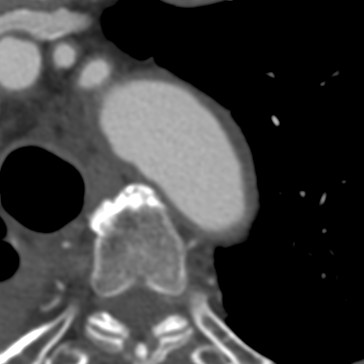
CT angiography of the upper chest, axial slice.
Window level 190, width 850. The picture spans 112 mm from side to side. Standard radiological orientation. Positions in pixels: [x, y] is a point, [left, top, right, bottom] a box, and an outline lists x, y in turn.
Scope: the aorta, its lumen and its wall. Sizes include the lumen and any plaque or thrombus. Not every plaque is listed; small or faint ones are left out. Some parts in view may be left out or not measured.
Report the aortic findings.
[{"segment": "aortic arch", "location": "outline [90, 62, 104, 62, 117, 75, 142, 72, 175, 79, 203, 94, 222, 113, 246, 148, 248, 167, 256, 184, 252, 213, 237, 230, 221, 237, 193, 233, 170, 210, 162, 189, 151, 178, 112, 163, 101, 152, 92, 123, 94, 97, 81, 82, 81, 73]", "finding": "single lumen, without dissection or stenosis; this cut does not show the true width", "size": "cut lengthwise, about 31 mm wide", "contrast-filled lumen": "outline [132, 81, 162, 81, 176, 86, 188, 92, 217, 121, 239, 164, 243, 213, 236, 222, 217, 230, 199, 226, 132, 161, 114, 152, 101, 126, 103, 101, 112, 88]", "non-calcified wall material": "outline [126, 72, 142, 72, 147, 77, 116, 85, 108, 91, 102, 101, 100, 126, 113, 152, 132, 162, 139, 169, 137, 172, 112, 163, 101, 152, 92, 123, 92, 105, 98, 91, 110, 79]; outline [190, 88, 203, 94, 241, 138, 256, 184, 256, 202, 250, 217, 237, 230, 221, 237, 193, 233, 168, 206, 171, 201, 199, 227, 214, 231, 238, 223, 244, 213, 242, 175, 236, 154, 218, 121, 188, 91]"}]